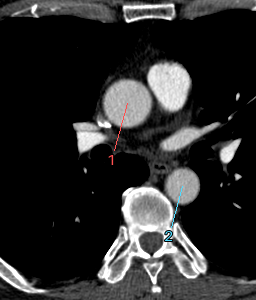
CT angiography of the chest, axial slice.
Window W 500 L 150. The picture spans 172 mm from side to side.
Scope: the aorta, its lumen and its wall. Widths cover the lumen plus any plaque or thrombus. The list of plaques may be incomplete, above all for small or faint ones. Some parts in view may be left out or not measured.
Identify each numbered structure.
1. Lumen of the ascending aorta.
2. Lumen of the descending aorta.
No aneurysm, dissection or stenosis here.